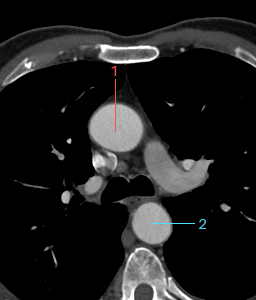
Axial CT angiogram image of the chest.
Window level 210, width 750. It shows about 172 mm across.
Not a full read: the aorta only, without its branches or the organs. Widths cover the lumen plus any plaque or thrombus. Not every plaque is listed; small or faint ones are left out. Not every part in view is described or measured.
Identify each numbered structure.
1. Lumen of the ascending aorta.
2. Lumen of the descending thoracic aorta.
No aneurysm, dissection or stenosis here.